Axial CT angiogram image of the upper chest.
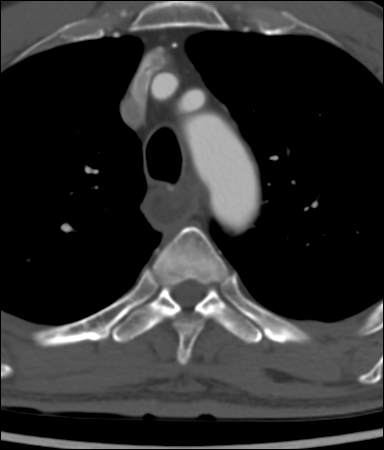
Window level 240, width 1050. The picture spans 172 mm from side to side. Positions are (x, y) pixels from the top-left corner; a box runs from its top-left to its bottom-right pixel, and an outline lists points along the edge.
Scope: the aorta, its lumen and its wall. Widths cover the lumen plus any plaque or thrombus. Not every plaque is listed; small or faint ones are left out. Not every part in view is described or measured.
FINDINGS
Aortic arch outline (192, 95) (200, 95) (203, 98) (203, 104) (197, 111) (217, 116) (240, 142) (251, 162) (255, 177) (255, 209) (244, 225) (232, 225) (216, 215) (209, 187) (195, 167) (186, 135) (186, 122) (192, 114) (182, 109) (182, 100): single lumen, without aneurysm or stenosis, cut lengthwise, about 23 mm wide. Contrast-filled lumen: near 430 HU.
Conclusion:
No aneurysm, dissection or stenosis here.